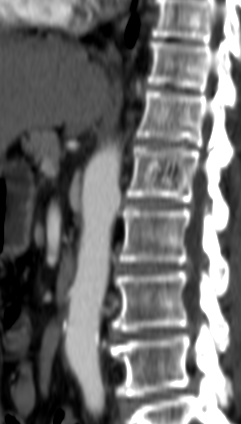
Sagittal CT angiography reformat of the abdominal aorta.
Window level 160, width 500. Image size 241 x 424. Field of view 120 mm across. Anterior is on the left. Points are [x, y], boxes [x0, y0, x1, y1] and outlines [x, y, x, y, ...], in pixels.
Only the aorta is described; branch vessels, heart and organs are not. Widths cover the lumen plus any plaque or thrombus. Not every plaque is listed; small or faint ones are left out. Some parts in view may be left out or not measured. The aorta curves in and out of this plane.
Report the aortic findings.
Abdominal aorta outline [105, 149, 115, 149, 117, 152, 116, 185, 119, 192, 119, 203, 108, 233, 107, 273, 98, 316, 96, 353, 100, 383, 80, 383, 69, 362, 65, 347, 67, 335, 63, 330, 63, 324, 69, 318, 71, 302, 69, 292, 75, 282, 82, 245, 85, 172, 94, 158]: no aneurysm, dissection or stenosis, up to about 18 mm wide on this picture.